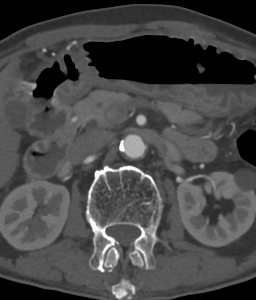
Axial CT angiography image of the abdomen.
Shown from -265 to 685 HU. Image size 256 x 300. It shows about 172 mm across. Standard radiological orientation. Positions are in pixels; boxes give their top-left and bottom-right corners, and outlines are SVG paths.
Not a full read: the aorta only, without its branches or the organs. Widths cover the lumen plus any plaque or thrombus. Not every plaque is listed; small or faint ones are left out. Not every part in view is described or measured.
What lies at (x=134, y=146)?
Contrast-filled lumen of the abdominal aorta.
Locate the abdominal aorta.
x1=119 y1=136 x2=145 y2=160.
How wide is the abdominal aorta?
Diameter about 17 mm.
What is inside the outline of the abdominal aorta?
Contrast-filled lumen: outline M129 136L138 137L144 146L142 152L137 156H131L125 150L124 144L126 138Z, about 380 HU. Calcified plaque: (x=121, y=147), along the right wall.
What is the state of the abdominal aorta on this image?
Not aneurysmal, dissected or narrowed.